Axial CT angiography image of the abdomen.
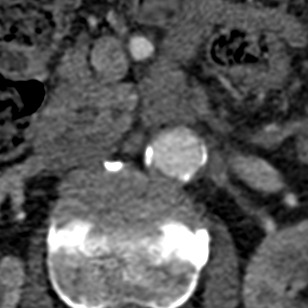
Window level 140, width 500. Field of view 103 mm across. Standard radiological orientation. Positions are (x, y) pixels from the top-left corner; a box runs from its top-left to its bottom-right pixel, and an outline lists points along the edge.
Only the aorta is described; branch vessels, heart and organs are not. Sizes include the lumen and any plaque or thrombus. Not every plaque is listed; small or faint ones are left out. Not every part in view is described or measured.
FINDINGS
Abdominal aorta (145, 127)-(206, 182): not aneurysmal, dissected or narrowed, measuring 20 by 17 mm. Contrast-filled lumen: outline (175, 129) (186, 129) (198, 139) (196, 143) (200, 149) (196, 157) (201, 165) (194, 172) (187, 170) (170, 176) (155, 161) (152, 144). Calcified plaque: (149, 152), along the right wall; (186, 177), along the posterior wall; (204, 157), on the left side.
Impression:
No aneurysm, dissection or stenosis here. Atherosclerosis, with aortic wall calcification.